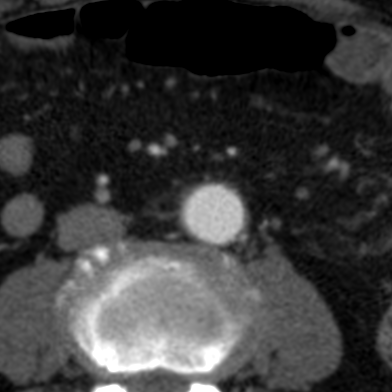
CT angiogram of the abdomen, axial slice.
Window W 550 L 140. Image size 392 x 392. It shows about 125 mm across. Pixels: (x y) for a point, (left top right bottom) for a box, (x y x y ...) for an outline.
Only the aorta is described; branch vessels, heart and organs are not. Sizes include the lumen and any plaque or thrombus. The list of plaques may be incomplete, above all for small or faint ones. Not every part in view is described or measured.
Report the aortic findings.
Abdominal aorta: (181 182 245 246)
- finding: single lumen, without aneurysm or stenosis
- size: diameter about 21 mm
- contrast-filled lumen: outline (203 186 222 186 241 203 241 227 224 242 199 238 185 222 185 204), near 270 HU